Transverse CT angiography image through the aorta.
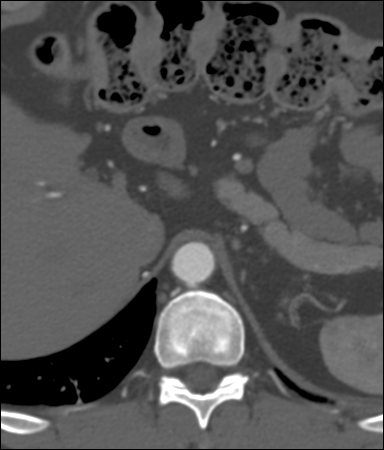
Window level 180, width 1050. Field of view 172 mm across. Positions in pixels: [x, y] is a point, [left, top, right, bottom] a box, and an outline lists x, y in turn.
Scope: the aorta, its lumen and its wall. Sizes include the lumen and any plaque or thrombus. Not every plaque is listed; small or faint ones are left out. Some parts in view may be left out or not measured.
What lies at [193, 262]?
Patent lumen of the aorta.
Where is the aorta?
[173, 243, 213, 284].
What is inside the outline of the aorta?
Patent lumen: about 400 HU.
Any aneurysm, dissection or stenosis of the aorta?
No aneurysm, dissection or stenosis.
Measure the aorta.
About 18 mm across.